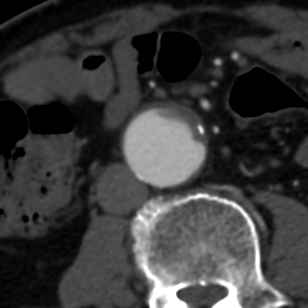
Transverse CT angiogram image through the abdomen.
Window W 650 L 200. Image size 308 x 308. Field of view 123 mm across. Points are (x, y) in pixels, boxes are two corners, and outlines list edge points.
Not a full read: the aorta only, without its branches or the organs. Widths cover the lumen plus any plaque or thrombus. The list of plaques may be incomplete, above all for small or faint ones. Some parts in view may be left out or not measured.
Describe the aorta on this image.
Abdominal aorta (124, 105)-(205, 186): aneurysm, measuring 34 by 32 mm. Non-calcified wall material: outline (156, 105) (181, 106) (200, 125) (189, 127) (182, 120) (164, 117) (154, 108), on the left anterior side; (195, 137), on the left side. Wall calcification: (201, 130), along the left anterior wall.